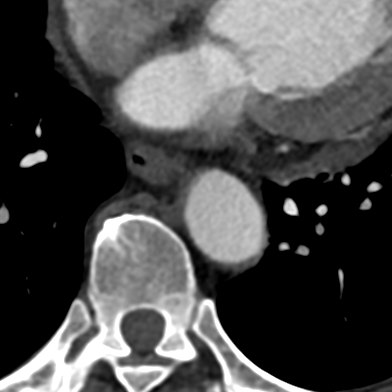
CT angiogram of the chest, axial slice.
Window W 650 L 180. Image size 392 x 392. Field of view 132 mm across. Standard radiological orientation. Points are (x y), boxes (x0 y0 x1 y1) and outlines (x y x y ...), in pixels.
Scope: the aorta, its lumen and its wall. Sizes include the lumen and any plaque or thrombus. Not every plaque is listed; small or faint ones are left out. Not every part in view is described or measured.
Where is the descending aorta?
Outline (207 174 233 178 245 188 259 210 265 250 261 258 245 270 227 270 219 266 193 236 187 207 193 190).
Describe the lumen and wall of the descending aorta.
Patent lumen: about 310 HU. Non-calcified plaque or thrombus: outline (254 253 260 253 261 258 245 270 227 270 216 263 217 259 239 261), on the posterior side, near 70 HU.
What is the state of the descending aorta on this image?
Not aneurysmal, dissected or narrowed.
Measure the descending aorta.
Short axis about 24 mm (oblique cut).